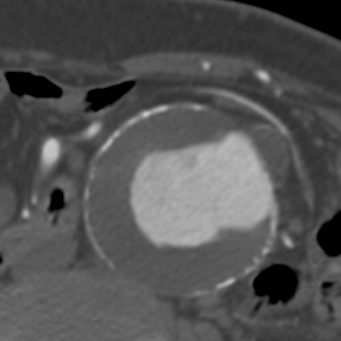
CT angiogram of the abdomen, axial slice.
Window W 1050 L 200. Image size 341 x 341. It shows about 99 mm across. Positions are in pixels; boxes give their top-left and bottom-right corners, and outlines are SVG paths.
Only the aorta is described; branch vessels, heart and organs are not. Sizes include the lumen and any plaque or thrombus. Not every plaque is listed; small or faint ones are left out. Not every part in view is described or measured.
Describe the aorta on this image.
Abdominal aorta: x1=84 y1=103 x2=279 y2=295
- finding: aneurysmal dilatation
- size: measuring 58 by 56 mm
- lumen: outline M227 133L246 135L263 162L272 182L276 224L270 225L268 215L252 229H222L212 240L193 247L179 242H151L135 222L130 205V184L137 166L154 151L216 142Z, near 360 HU
- non-calcified plaque or thrombus: outline M208 107L242 132L222 128L216 141L146 153L129 184L136 233L156 253L163 243L205 248L220 232H251L267 219V244L244 270L205 288L136 282L105 258L91 233L89 186L100 175L98 161L114 140L161 112Z; outline M254 139L272 161L279 182L277 196L264 162L252 145Z, on the left side